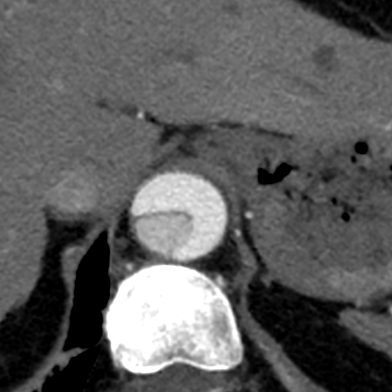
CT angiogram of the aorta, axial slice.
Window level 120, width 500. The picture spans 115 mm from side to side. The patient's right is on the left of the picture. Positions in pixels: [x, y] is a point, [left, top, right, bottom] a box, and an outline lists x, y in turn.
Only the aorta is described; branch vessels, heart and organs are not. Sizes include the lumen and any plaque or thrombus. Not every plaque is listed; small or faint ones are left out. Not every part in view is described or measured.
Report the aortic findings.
Aorta outline [167, 172, 201, 177, 224, 202, 220, 239, 195, 258, 164, 256, 139, 238, 134, 198, 148, 182]: dissection, diameter about 26 mm. True lumen: outline [172, 215, 183, 218, 186, 232, 176, 251, 164, 256, 139, 238, 136, 224, 150, 216], on the right posterior side. False lumen: [205, 210], about 290 HU.